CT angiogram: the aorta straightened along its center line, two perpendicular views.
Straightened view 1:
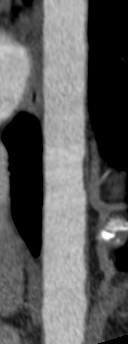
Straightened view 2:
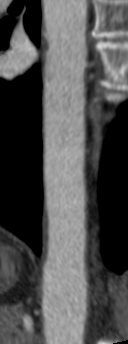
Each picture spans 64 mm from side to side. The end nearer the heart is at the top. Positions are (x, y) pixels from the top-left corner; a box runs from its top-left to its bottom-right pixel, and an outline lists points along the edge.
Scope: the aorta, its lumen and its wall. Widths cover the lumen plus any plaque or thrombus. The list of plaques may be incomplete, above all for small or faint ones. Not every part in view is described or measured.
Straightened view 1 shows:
Aorta from the descending thoracic part to the diaphragm (40, 0)-(90, 343): single lumen, without aneurysm or stenosis, greatest width here about 22 mm.
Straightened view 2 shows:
Aorta from the descending thoracic part to the diaphragm (38, 0)-(89, 343): not aneurysmal, dissected or narrowed, greatest width here about 23 mm. Non-calcified wall material: (44, 43); (44, 240).
Summary:
No aneurysm, dissection or stenosis here. Atherosclerosis, with non-calcified plaque or thrombus.